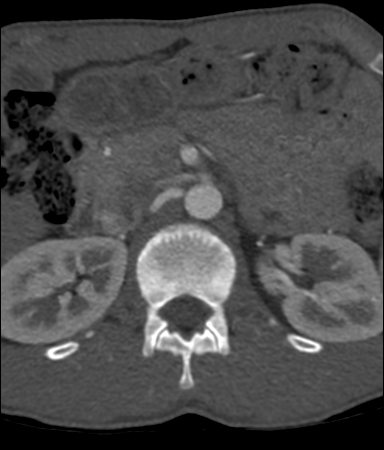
CT angiogram of the abdomen, axial slice.
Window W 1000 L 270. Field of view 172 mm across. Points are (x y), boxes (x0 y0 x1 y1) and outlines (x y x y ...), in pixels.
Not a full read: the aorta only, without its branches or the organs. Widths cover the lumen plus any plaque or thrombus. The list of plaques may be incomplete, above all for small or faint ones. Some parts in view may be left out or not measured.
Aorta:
Abdominal aorta (186 183 221 218): normal, about 16 mm across.
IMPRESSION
Normal aorta here.